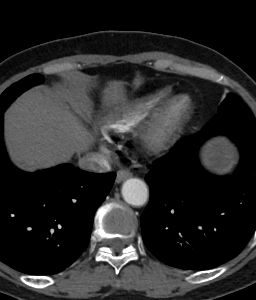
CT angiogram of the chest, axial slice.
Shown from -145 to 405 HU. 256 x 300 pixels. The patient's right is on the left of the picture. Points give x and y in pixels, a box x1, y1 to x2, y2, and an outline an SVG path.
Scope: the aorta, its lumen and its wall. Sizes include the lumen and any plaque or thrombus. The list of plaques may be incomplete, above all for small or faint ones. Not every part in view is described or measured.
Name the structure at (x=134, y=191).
Patent lumen of the descending aorta.
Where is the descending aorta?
Outline M129 178L139 179L145 184L147 189V197L146 200L140 205L128 203L122 195L123 183Z.
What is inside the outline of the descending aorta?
Patent lumen: near 260 HU.
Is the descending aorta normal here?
Single lumen, without aneurysm or stenosis.